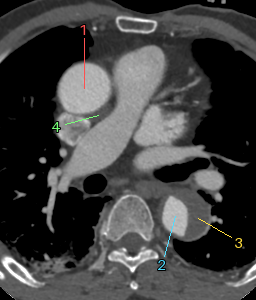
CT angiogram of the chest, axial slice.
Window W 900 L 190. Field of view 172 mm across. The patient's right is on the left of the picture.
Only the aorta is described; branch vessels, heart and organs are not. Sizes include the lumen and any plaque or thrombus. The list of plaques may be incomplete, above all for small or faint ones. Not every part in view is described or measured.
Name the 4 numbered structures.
1. Patent lumen of the ascending aorta.
2. Patent lumen of the descending thoracic aorta.
3. Wall thickening in the descending thoracic aorta.
4. Non-calcified wall material in the ascending aorta.
Non-enhancing wall thickening of the descending thoracic aorta. Non-calcified plaque or thrombus.